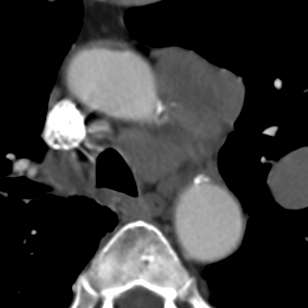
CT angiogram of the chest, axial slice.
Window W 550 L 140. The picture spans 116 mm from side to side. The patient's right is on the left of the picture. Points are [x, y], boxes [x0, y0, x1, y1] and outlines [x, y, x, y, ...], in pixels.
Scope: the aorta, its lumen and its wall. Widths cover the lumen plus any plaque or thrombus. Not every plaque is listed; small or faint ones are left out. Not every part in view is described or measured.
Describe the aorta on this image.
Ascending aorta outline [95, 41, 117, 41, 148, 65, 155, 79, 155, 93, 162, 102, 162, 111, 158, 115, 149, 120, 114, 117, 103, 111, 91, 110, 71, 92, 67, 83, 69, 65, 80, 50]: not aneurysmal, dissected or narrowed, about 27 mm wide, cut at a slant. Non-calcified wall material: outline [95, 41, 117, 41, 125, 48, 103, 48, 96, 46], on the anterior side, about 70 HU. Calcified plaque: [159, 108], on the left posterior side.
Descending thoracic aorta outline [197, 181, 207, 181, 224, 189, 242, 210, 245, 219, 240, 246, 231, 255, 211, 264, 191, 260, 177, 246, 174, 237, 175, 209, 179, 196]: no aneurysm, dissection or stenosis, about 27 mm wide, cut at a slant.